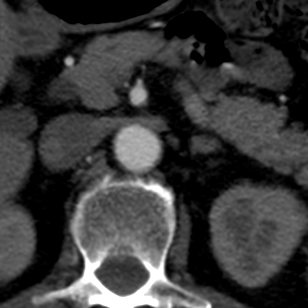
Transverse CT angiography image through the abdomen.
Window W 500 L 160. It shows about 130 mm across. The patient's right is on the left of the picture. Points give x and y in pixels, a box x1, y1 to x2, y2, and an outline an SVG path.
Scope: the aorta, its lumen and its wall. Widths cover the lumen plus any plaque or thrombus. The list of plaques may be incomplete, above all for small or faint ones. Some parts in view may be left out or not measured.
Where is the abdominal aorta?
Outline M128 125L147 128L158 139L157 159L140 172L126 167L115 152L117 134Z.
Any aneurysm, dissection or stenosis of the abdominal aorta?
Single lumen, without aneurysm or stenosis.
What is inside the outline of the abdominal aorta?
Patent lumen: about 240 HU.
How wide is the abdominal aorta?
20 x 18 mm.